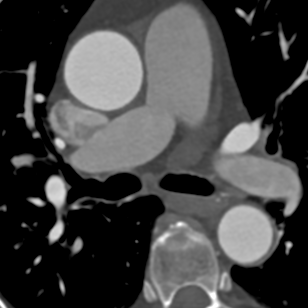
Axial CT angiogram image of the chest.
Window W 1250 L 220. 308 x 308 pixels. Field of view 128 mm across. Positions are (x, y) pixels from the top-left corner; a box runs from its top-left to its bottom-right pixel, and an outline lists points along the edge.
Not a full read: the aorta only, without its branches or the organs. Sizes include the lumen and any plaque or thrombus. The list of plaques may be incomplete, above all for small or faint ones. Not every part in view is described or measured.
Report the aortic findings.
Ascending aorta outline (96, 32) (117, 33) (125, 38) (137, 52) (140, 61) (142, 75) (137, 92) (120, 107) (97, 108) (84, 103) (70, 90) (65, 79) (65, 64) (71, 50) (84, 37): no aneurysm, dissection or stenosis, measuring 32 by 32 mm.
Descending thoracic aorta outline (238, 206) (248, 206) (259, 211) (271, 228) (271, 242) (267, 249) (249, 262) (240, 262) (230, 257) (220, 244) (218, 235) (220, 222) (225, 214): not aneurysmal, dissected or narrowed, measuring 23 by 22 mm.